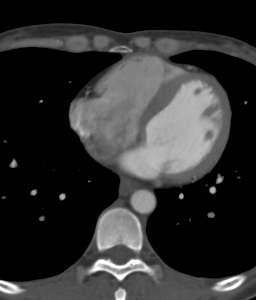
Axial CT angiography image of the chest.
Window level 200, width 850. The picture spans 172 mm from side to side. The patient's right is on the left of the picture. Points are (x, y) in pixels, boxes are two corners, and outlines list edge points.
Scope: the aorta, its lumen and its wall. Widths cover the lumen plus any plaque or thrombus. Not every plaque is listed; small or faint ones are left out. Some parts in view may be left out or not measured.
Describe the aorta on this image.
Descending aorta: (131, 190)-(154, 212)
- finding: unremarkable
- size: about 16 mm across
- lumen: about 300 HU